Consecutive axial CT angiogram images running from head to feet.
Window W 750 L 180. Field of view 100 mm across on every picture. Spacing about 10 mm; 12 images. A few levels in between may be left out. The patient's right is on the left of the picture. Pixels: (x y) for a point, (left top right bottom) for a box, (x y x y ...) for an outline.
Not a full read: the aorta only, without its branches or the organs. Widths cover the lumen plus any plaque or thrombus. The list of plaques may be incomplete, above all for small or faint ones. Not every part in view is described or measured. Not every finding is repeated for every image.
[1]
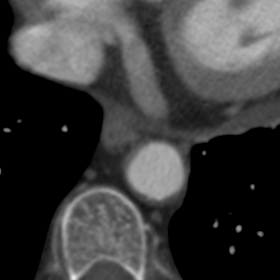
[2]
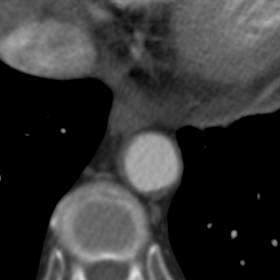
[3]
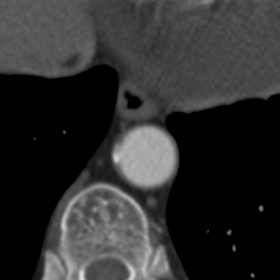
Image 3. Descending thoracic aorta (117 128 173 185): single lumen, without aneurysm or stenosis, measuring 21 by 20 mm.
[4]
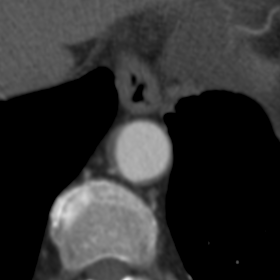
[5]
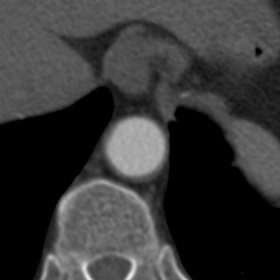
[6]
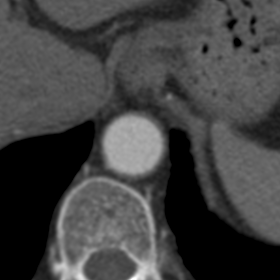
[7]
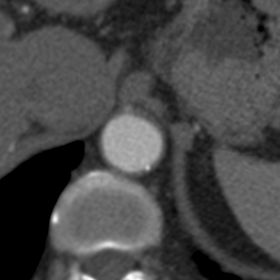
Image 5. Descending thoracic aorta (99 113 167 181): not aneurysmal, dissected or narrowed, 25 x 25 mm. Patent lumen: (136 147). Non-calcified wall material: (105 139), along the right wall.
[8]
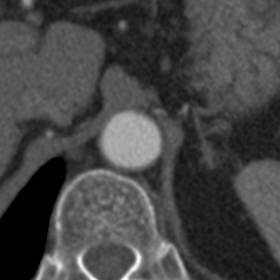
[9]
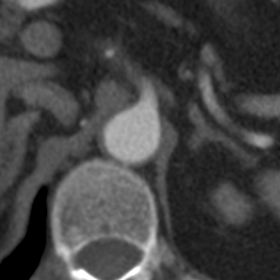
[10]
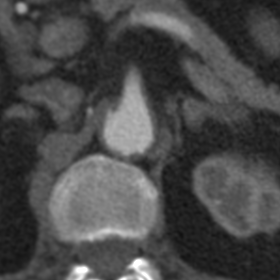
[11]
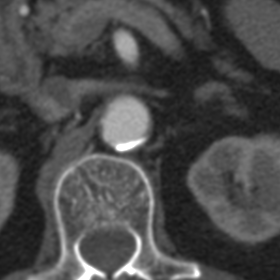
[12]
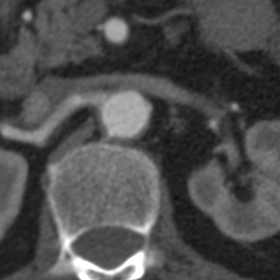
Image 8. Aorta (102 113 160 166): single lumen, without aneurysm or stenosis, measuring 21 by 19 mm.
Summary:
No aneurysm, dissection or stenosis on these images. Atherosclerosis, with calcified and non-calcified wall material.